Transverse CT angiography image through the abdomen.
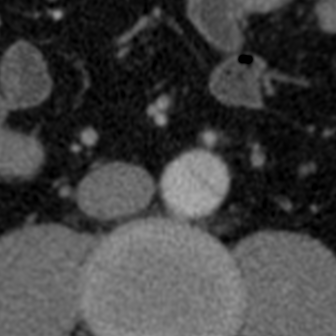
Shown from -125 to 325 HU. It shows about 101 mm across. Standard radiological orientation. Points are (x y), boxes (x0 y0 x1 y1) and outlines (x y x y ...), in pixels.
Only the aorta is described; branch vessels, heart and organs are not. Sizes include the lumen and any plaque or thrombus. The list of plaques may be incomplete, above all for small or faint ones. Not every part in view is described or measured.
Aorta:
Abdominal aorta outline (186 154 208 154 224 168 224 191 205 214 179 214 165 198 163 177): dissection, with two lumens, diameter about 19 mm. True lumen: (209 169), on the left anterior side, near 140 HU. False lumen: (186 195), on the right posterior side, about 160 HU.
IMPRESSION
Dissection of the abdominal aorta.